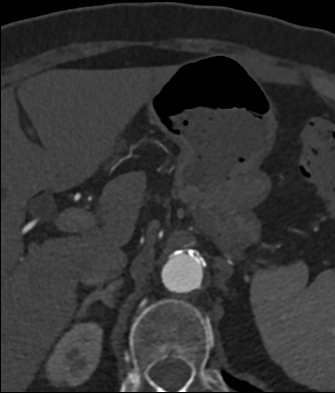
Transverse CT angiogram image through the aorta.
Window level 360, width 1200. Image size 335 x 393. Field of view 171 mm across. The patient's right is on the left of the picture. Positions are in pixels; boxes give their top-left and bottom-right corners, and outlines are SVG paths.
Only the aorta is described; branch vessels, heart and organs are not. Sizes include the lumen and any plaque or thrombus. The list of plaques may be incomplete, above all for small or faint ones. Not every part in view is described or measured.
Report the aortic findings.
Aorta outline M179 249L197 250L205 260L207 278L200 289L175 292L165 287L161 278L162 266L170 254Z: not aneurysmal, dissected or narrowed, about 24 mm across. Patent lumen: outline M170 254L176 258L187 254L202 268L199 289L175 292L165 287L161 278V270Z, near 510 HU. Non-calcified wall material: (x=205, y=277), on the left side. Wall calcification: (x=190, y=252), along the left anterior wall.